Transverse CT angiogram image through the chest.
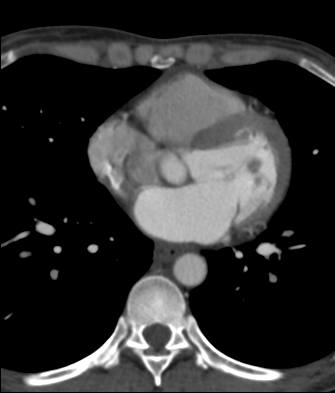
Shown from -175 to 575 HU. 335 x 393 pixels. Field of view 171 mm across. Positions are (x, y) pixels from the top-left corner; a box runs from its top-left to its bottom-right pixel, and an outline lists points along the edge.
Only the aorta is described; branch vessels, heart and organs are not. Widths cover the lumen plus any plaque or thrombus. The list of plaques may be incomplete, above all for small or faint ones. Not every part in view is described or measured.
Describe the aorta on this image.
Descending thoracic aorta: (174, 254)-(205, 285)
- finding: unremarkable
- size: measuring 16 by 16 mm
- lumen: about 290 HU